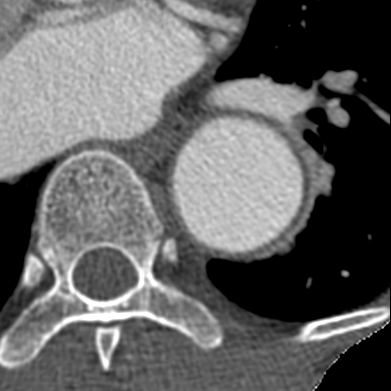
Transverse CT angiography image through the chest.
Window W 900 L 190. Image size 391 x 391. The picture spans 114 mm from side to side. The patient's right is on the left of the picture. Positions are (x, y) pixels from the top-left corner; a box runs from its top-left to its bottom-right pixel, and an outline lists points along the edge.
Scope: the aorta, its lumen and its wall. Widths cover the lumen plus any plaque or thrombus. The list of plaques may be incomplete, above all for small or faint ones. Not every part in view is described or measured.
Aorta:
Descending thoracic aorta (173, 117)-(301, 250): aneurysmal dilatation, diameter about 38 mm.
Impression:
Aneurysm of the descending thoracic aorta.